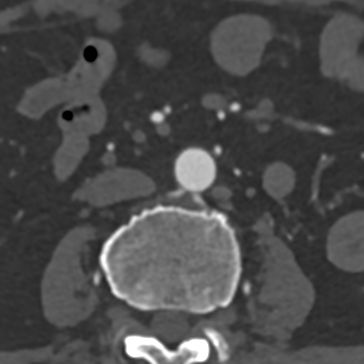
Transverse CT angiography image through the abdomen.
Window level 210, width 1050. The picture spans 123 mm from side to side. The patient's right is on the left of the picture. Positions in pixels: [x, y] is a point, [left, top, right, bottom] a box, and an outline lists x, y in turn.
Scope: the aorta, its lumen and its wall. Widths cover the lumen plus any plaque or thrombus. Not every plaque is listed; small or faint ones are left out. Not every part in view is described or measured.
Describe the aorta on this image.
Abdominal aorta [174, 148, 215, 194]: unremarkable, about 15 mm across.